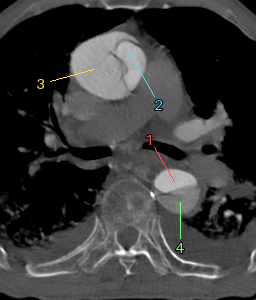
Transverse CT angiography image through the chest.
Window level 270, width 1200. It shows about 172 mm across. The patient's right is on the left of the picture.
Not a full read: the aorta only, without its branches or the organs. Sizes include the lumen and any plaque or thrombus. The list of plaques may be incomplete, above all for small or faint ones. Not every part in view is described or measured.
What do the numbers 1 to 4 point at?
1. True lumen of the descending thoracic aorta.
2. True lumen of the ascending aorta.
3. False lumen of the ascending aorta.
4. False lumen of the descending thoracic aorta.
Dissection of the ascending aorta and descending thoracic aorta. The ascending aorta is involved: Stanford type A.